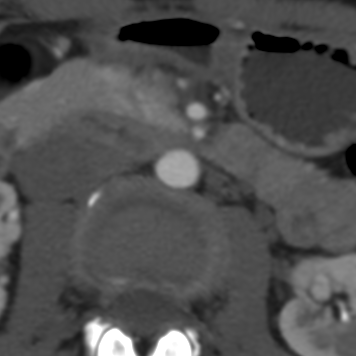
CT angiogram of the abdomen, axial slice.
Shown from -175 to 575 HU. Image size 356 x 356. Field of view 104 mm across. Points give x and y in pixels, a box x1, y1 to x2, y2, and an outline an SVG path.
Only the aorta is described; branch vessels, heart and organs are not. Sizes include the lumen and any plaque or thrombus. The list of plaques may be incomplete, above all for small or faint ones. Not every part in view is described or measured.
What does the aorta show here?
[{"segment": "abdominal aorta", "location": "outline M168 154H188L195 161V177L187 185H171L159 175V163Z", "finding": "not aneurysmal, dissected or narrowed", "size": "measuring 11 by 9 mm"}]